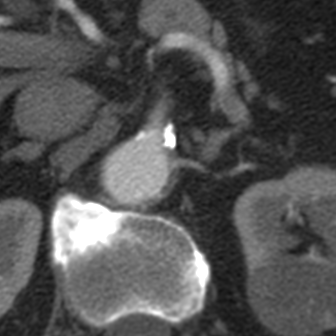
Axial CT angiogram image of the abdomen.
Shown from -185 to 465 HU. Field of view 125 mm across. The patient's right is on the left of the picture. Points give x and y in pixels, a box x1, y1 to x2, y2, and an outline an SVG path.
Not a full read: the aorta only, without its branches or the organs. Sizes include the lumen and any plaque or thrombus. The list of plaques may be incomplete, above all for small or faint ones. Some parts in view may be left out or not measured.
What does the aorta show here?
Abdominal aorta x1=105 y1=140 x2=179 y2=204: wider than usual, 28 x 24 mm. Patent lumen: near 250 HU. Non-calcified plaque or thrombus: (x=171, y=157), on the left anterior side; (x=173, y=172), on the left side.